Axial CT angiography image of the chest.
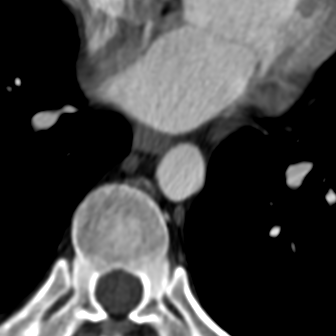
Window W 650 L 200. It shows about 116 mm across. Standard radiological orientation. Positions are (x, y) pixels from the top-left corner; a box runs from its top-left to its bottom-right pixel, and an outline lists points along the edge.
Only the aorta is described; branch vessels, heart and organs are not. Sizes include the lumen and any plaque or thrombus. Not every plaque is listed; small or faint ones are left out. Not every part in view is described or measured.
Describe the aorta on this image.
Descending aorta (157, 145)-(203, 189): unremarkable, measuring 17 by 15 mm.